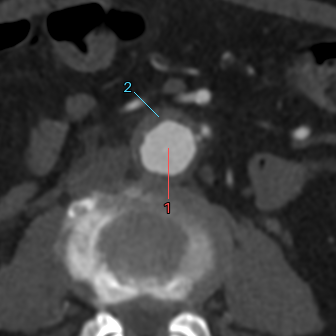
Transverse CT angiogram image through the abdomen.
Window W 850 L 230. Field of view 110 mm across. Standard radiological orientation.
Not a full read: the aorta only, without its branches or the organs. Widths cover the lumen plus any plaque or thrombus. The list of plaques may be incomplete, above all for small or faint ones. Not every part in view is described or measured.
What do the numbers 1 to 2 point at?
1. Contrast-filled lumen of the abdominal aorta.
2. Non-calcified plaque or thrombus in the abdominal aorta.
No aneurysm, dissection or stenosis here. Atherosclerosis, with non-calcified plaque or thrombus.